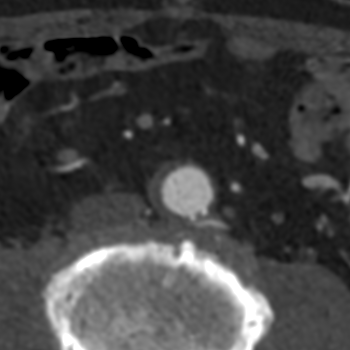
Axial CT angiogram image of the abdomen.
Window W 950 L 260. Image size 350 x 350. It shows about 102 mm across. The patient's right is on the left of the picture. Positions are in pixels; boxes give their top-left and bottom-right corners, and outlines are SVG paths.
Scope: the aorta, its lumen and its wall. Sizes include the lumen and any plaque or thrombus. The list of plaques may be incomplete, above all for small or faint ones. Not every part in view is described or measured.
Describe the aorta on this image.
Abdominal aorta: x1=150 y1=163 x2=211 y2=217
- finding: no aneurysm, dissection or stenosis
- size: measuring 19 by 16 mm
- patent lumen: outline M181 167L201 170L211 187V200L195 217L180 215L163 202V182Z
- non-calcified wall material: (x=156, y=187), on the right side